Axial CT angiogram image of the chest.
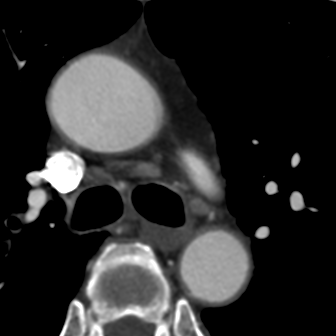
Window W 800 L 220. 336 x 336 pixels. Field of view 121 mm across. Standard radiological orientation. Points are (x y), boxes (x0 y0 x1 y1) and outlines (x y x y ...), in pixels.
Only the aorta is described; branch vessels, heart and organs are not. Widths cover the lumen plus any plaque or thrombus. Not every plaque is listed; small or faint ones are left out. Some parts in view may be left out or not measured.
Findings:
Ascending aorta (49 55 160 151): slightly wide (borderline), with no dissection or stenosis, diameter about 37 mm. Contrast-filled lumen: near 350 HU.
Descending aorta (181 232 247 301): single lumen, without aneurysm or stenosis, 26 x 24 mm.
Impression:
Borderline calibre of the ascending aorta.